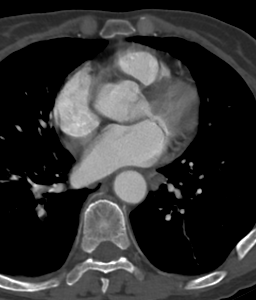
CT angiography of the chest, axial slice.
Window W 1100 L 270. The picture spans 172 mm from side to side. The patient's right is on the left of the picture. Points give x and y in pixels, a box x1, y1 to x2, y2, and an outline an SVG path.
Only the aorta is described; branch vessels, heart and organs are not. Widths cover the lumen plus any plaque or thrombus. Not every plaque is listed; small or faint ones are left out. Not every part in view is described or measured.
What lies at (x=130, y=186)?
Patent lumen of the descending aorta.
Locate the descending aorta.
Outline M127 171L138 173L145 184L144 194L136 202L122 199L115 191L116 178L121 173Z.
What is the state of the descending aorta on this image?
Not aneurysmal, dissected or narrowed.
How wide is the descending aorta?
Measuring 22 by 20 mm.
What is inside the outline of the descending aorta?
Patent lumen: about 440 HU.